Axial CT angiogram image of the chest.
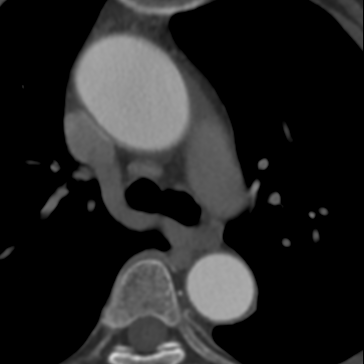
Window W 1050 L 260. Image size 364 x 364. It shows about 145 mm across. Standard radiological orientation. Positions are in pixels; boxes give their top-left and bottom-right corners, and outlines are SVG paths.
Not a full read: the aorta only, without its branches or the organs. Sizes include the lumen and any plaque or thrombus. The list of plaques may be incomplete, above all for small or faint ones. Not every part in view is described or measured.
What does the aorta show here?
Ascending aorta outline M114 36L132 38L155 49L174 66L181 78L188 102V117L184 128L172 143L160 148L130 145L110 133L82 99L77 88V70L82 58L101 39Z: borderline in width, below aneurysm size; no dissection or stenosis, about 37 mm wide, cut at a slant.
Descending aorta outline M209 255L233 257L245 267L250 276L252 299L238 317L210 318L190 298L189 274L199 260Z: single lumen, without aneurysm or stenosis, measuring 27 by 25 mm.